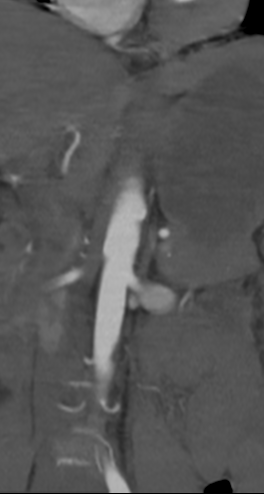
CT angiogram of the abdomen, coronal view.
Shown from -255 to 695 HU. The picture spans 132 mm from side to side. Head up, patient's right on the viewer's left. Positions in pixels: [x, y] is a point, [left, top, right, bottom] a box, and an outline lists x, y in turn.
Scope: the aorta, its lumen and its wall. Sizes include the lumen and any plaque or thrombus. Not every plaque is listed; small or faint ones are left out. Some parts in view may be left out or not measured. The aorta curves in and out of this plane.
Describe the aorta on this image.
Abdominal aorta outline [130, 186, 138, 187, 146, 210, 143, 218, 138, 222, 138, 244, 131, 265, 136, 284, 128, 286, 124, 292, 119, 335, 109, 357, 111, 372, 109, 375, 98, 375, 94, 362, 94, 330, 101, 279, 105, 268, 106, 232, 122, 192]: unremarkable, up to about 16 mm wide on this picture.